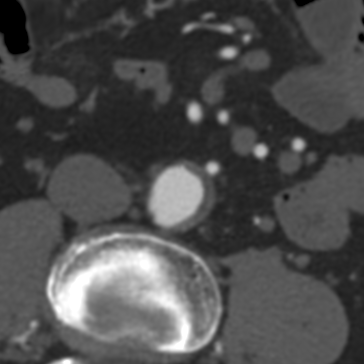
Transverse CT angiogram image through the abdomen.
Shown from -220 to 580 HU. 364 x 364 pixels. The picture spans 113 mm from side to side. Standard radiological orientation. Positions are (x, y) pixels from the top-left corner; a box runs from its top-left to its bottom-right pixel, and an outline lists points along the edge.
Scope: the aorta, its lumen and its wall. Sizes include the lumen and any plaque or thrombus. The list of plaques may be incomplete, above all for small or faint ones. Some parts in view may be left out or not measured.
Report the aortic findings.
[{"segment": "abdominal aorta", "location": "outline (171, 160) (193, 165) (212, 186) (208, 209) (181, 229) (162, 226) (146, 206) (153, 173)", "finding": "no aneurysm, dissection or stenosis", "size": "measuring 22 by 20 mm", "contrast-filled lumen": "outline (174, 165) (184, 165) (194, 173) (202, 181) (204, 195) (190, 218) (175, 226) (162, 226) (148, 208) (148, 198) (157, 176), near 360 HU", "non-calcified wall material": "(207, 200), along the left wall"}]